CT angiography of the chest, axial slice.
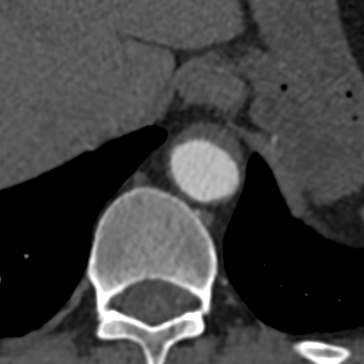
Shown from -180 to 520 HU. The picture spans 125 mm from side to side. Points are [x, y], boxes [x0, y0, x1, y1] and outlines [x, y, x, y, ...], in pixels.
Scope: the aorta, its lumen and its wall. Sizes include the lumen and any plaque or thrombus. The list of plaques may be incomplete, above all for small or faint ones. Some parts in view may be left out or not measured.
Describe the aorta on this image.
[{"segment": "descending aorta", "location": "outline [187, 125, 218, 125, 236, 139, 240, 147, 240, 173, 236, 186, 228, 194, 198, 200, 177, 183, 167, 163, 167, 147]", "finding": "non-enhancing wall thickening beside the lumen", "size": "diameter about 26 mm", "contrast-filled lumen": "outline [194, 140, 208, 141, 224, 151, 236, 165, 238, 182, 228, 194, 198, 200, 177, 183, 171, 171, 171, 155, 179, 145], along the posterior wall, 70% of the cross-section", "wall thickening": "outline [187, 125, 222, 127, 236, 139, 240, 147, 240, 163, 236, 164, 224, 150, 203, 138, 187, 140, 168, 152, 169, 143], on the anterior side"}]